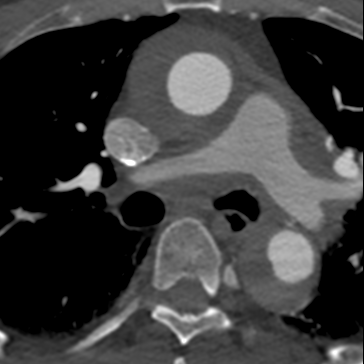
Axial CT angiogram image of the chest.
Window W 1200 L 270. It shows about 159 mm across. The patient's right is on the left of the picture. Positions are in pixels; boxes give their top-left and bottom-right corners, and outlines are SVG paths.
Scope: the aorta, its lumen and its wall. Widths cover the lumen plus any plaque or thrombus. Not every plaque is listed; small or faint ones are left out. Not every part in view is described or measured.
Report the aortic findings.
Ascending aorta x1=133 y1=25 x2=231 y2=139: non-enhancing thickening of the wall that narrows the lumen, 49 x 41 mm. Lumen: outline M191 52H207L218 57L231 73V90L226 99L211 113H184L173 105L167 93L170 68L180 57Z, on the left side, taking 40% of the vessel's area, near 490 HU. Wall thickening: (x=150, y=80), on the right side, about 50 HU.
Descending thoracic aorta x1=238 y1=229 x2=314 y2=314: non-enhancing wall thickening beside a narrowed lumen, about 33 mm wide, cut at a slant. Lumen: (x=291, y=255), along the left anterior wall, taking 40% of the vessel's area, near 470 HU. Wall thickening: outline M248 235H259L266 240V257L274 276L280 282L294 286L300 294V306L293 313L281 314L269 310L246 287L239 272L238 259L241 240Z, along the right posterior wall.